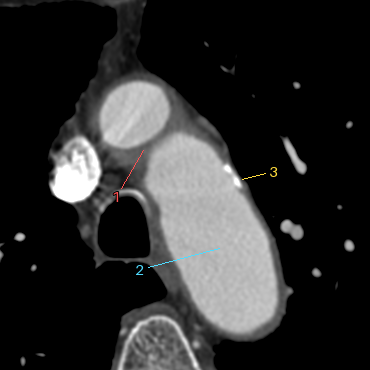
CT angiography of the upper chest, axial slice.
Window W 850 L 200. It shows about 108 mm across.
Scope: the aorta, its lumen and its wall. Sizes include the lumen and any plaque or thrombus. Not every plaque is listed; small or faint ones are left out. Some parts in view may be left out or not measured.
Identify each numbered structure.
1. Non-calcified wall material in the aortic arch.
2. Patent lumen of the aortic arch.
3. Wall calcification in the aortic arch.
No aneurysm, dissection or stenosis here. Atherosclerosis, with calcified and non-calcified wall material.